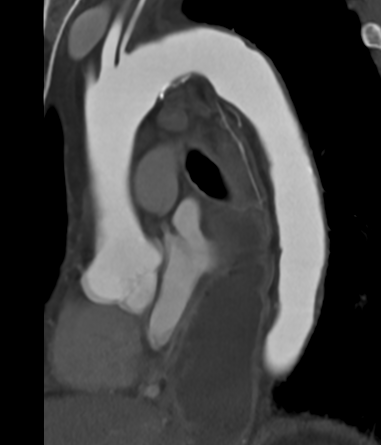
CT angiography, oblique sagittal view along the aortic arch.
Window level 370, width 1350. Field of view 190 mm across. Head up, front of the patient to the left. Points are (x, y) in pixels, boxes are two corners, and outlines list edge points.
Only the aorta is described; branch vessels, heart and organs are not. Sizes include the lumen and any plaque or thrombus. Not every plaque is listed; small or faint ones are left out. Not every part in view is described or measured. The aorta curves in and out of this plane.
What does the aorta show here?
[{"segment": "aorta from the ascending part to the descending thoracic part", "location": "outline (199, 26) (234, 34) (262, 54) (305, 140) (316, 178) (324, 259) (313, 322) (295, 361) (275, 373) (264, 357) (279, 313) (282, 253) (270, 162) (252, 122) (204, 75) (174, 79) (133, 139) (128, 191) (144, 236) (162, 251) (156, 271) (85, 271) (96, 253) (97, 218) (86, 86) (130, 48)", "finding": "no aneurysm, dissection or stenosis", "size": "greatest width here about 32 mm", "calcified plaque": "(163, 87); (309, 170)"}]